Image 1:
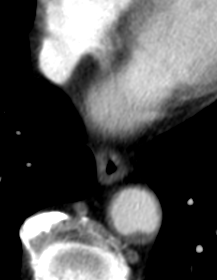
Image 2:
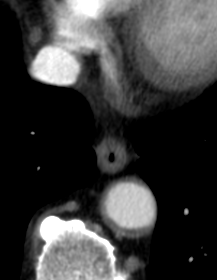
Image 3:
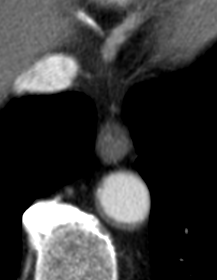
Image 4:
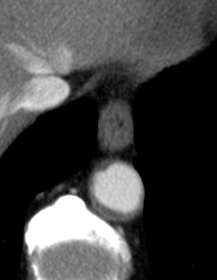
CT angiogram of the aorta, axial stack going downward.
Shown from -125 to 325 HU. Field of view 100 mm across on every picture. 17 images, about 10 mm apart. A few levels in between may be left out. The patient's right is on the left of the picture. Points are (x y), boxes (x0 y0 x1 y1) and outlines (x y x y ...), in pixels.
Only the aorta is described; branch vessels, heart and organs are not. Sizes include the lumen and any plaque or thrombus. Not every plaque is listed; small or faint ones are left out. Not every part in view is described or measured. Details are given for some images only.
Image 4. Aorta (95 165 139 211): not aneurysmal, dissected or narrowed, about 21 mm across.
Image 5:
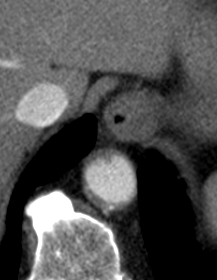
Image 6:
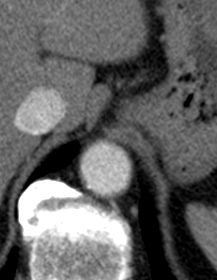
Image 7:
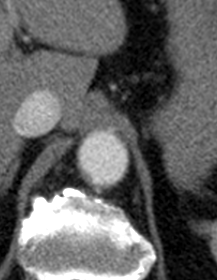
Image 5. Aorta (84 152 135 209): no aneurysm, dissection or stenosis, measuring 27 by 23 mm. Patent lumen: (112 182). Non-calcified wall material: (97 199), on the right posterior side; (108 157), on the anterior side.
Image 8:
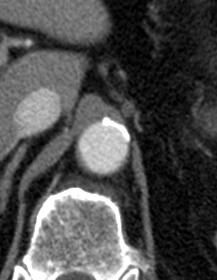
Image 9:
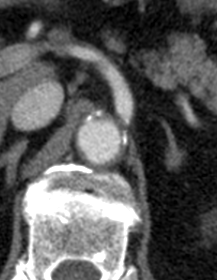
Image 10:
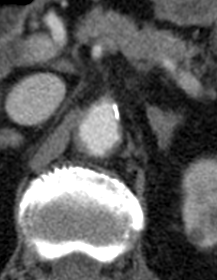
Image 8. Aorta (79 116 129 172): not aneurysmal, dissected or narrowed, about 24 mm across. Calcified plaque: (124 131), on the left anterior side.
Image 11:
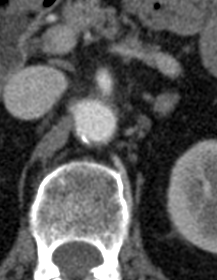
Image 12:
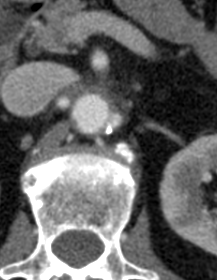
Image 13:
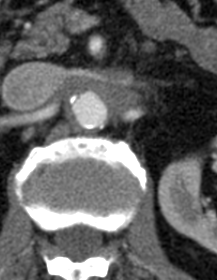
Image 12. Abdominal aorta (74 96 115 131): not aneurysmal, dissected or narrowed, short axis about 16 mm (oblique cut). Calcified plaque: (109 130), on the left posterior side.
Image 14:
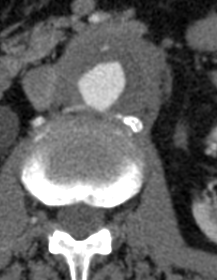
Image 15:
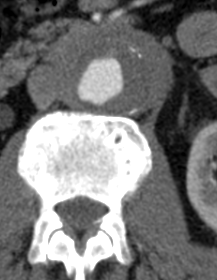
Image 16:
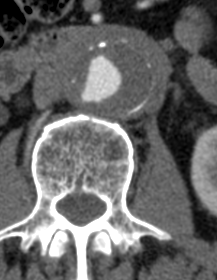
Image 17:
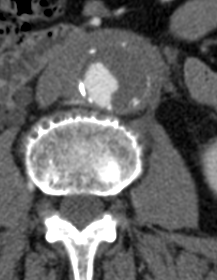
Image 16. Abdominal aorta (72 39 149 118): aneurysmal dilatation, diameter about 36 mm. Patent lumen: (103 79), on the right side. Non-calcified wall material: (133 78). Calcified plaque: (102 44), along the anterior wall.
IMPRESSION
Aneurysm of the abdominal aorta, seen from images 14 to 17, widest on image 16 (short axis about 36 mm). Calcified and non-calcified wall material.